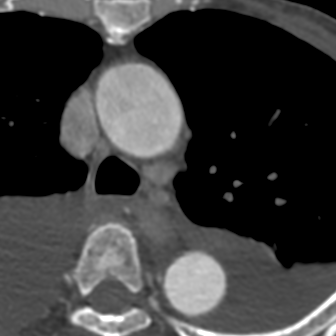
CT angiogram of the chest, axial slice.
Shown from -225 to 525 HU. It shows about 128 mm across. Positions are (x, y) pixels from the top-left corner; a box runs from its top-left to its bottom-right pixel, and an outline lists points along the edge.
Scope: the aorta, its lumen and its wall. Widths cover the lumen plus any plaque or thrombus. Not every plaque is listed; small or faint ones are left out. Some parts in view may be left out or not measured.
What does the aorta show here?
Ascending aorta (96, 63)-(181, 157): not aneurysmal, dissected or narrowed, about 31 mm wide, cut at a slant.
Descending aorta (164, 253)-(225, 315): no aneurysm, dissection or stenosis, measuring 24 by 23 mm. Contrast-filled lumen: about 330 HU.